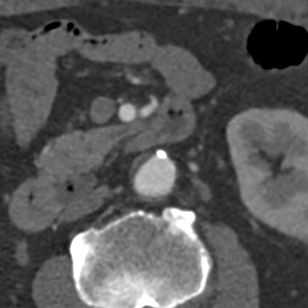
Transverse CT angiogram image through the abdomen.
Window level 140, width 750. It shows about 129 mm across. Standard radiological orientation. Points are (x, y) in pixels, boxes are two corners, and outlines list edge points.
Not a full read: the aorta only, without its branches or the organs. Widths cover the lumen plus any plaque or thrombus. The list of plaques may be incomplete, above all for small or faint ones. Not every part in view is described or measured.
FINDINGS
Abdominal aorta outline (156, 152) (163, 152) (172, 162) (172, 185) (164, 193) (143, 193) (136, 188) (136, 177): no aneurysm, dissection or stenosis, about 15 mm wide, cut at a slant. Wall calcification: (161, 154), along the anterior wall.
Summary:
No aneurysm, dissection or stenosis here. Atherosclerosis, with calcified plaque.